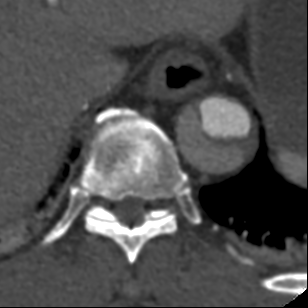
Axial CT angiography image of the chest.
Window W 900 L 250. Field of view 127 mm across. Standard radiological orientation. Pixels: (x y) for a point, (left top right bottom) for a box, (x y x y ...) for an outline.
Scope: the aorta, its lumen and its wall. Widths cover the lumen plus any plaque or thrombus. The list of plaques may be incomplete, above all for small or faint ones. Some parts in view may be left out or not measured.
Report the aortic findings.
Descending aorta (178 96 257 174): dissected, with a true and a false lumen, about 33 mm across. True lumen: outline (209 96 234 99 247 111 250 127 245 137 215 139 205 132 202 135 196 132 195 120 201 119 197 104), along the anterior wall. False lumen: outline (190 106 194 113 195 132 206 141 244 143 257 136 254 153 239 169 228 174 203 173 183 156 178 146 178 118), along the right posterior wall, about 150 HU.